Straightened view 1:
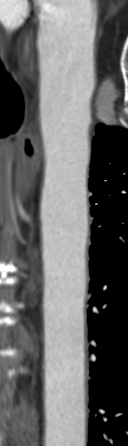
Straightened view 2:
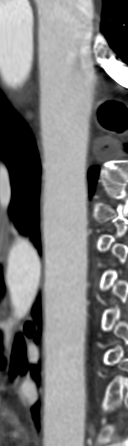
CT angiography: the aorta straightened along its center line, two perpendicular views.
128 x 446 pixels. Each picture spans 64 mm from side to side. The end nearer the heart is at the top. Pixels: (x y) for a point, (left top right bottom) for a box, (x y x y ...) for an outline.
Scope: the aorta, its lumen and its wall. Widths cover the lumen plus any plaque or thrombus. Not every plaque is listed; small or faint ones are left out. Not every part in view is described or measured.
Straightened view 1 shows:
Aorta from the ascending part to the descending thoracic part outline (38 0 89 0 93 18 93 83 87 102 89 122 85 130 87 145 83 178 86 233 81 308 81 445 46 444 46 273 42 202 48 157 42 128 39 44 42 26): single lumen, without aneurysm or stenosis, greatest width here about 26 mm.
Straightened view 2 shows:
Aorta from the ascending part to the descending thoracic part outline (36 0 90 0 92 5 89 59 93 74 89 88 89 109 85 118 87 128 83 162 86 260 85 313 81 353 82 445 46 445 47 297 44 205 47 171 44 163 46 151 41 117 43 96 39 41 41 16): no aneurysm, dissection or stenosis, up to about 26 mm wide on this picture.
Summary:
No aneurysm, dissection or stenosis here.